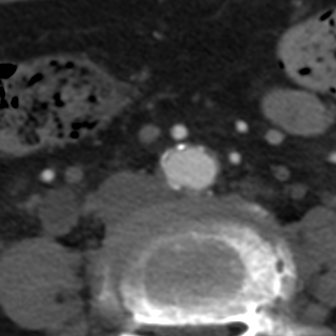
CT angiogram of the abdomen, axial slice.
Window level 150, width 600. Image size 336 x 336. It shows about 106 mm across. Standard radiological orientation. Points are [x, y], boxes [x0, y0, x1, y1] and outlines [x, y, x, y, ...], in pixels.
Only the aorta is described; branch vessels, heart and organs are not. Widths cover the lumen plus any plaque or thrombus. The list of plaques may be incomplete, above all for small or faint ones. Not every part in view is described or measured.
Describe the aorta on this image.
Abdominal aorta: [161, 145, 218, 188]
- finding: no aneurysm, dissection or stenosis
- size: short axis about 14 mm (oblique cut)
- patent lumen: [192, 168]
- calcified plaque: [181, 147], along the right anterior wall